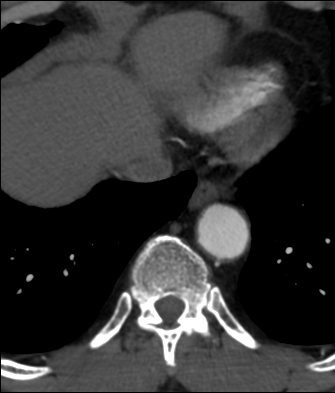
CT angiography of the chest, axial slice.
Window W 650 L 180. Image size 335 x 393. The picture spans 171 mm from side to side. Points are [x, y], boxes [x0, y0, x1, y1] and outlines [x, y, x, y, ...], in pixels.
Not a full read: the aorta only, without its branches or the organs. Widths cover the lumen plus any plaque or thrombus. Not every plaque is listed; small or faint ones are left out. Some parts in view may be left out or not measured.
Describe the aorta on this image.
Descending aorta outline [214, 204, 232, 208, 245, 221, 248, 231, 247, 241, 243, 250, 236, 256, 216, 257, 199, 242, 199, 220]: no aneurysm, dissection or stenosis, measuring 28 by 25 mm.